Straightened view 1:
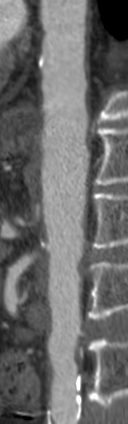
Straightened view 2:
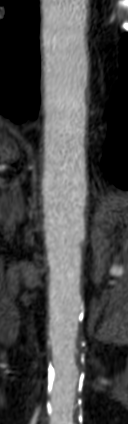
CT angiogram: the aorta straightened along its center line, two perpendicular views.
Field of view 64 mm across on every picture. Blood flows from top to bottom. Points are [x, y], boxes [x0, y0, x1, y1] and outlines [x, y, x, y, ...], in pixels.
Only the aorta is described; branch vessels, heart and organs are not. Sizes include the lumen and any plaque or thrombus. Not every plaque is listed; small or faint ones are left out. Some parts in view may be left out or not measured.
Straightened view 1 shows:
Aorta from the descending thoracic part to the abdominal part outline [41, 0, 85, 1, 83, 39, 89, 48, 83, 57, 92, 115, 84, 137, 88, 222, 76, 267, 85, 279, 80, 423, 44, 421, 51, 384, 44, 360, 50, 310, 43, 304, 51, 255, 39, 235, 47, 231, 38, 139, 42, 86, 36, 51, 43, 49, 46, 33]: no aneurysm, dissection or stenosis, greatest width here about 25 mm. Non-calcified wall material: outline [40, 106, 44, 112, 41, 138, 38, 137, 38, 126, 41, 123, 38, 113]; [50, 371]; outline [76, 348, 82, 352, 81, 362, 83, 364, 80, 368, 74, 359]. Calcified plaque: [41, 62]; [78, 384].
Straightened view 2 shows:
Aorta from the descending thoracic part to the abdominal part outline [43, 0, 86, 0, 91, 120, 82, 146, 88, 209, 78, 286, 88, 301, 80, 323, 86, 345, 81, 423, 43, 423, 49, 352, 43, 336, 50, 324, 44, 288, 50, 267, 46, 242, 39, 238, 46, 233, 40, 227, 45, 130, 37, 127, 35, 97, 42, 84, 37, 39, 43, 38]: no aneurysm, dissection or stenosis, greatest width here about 25 mm. Non-calcified wall material: [41, 118]; [78, 358]. Calcified plaque: [51, 374]; [80, 419]; [81, 316].
Summary:
No aneurysm, dissection or stenosis here. Atherosclerosis, with calcified plaque and non-calcified plaque or thrombus.